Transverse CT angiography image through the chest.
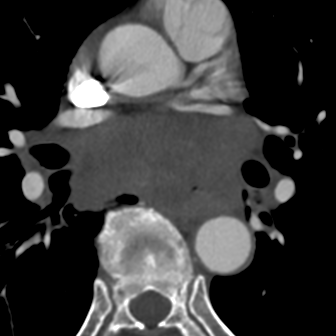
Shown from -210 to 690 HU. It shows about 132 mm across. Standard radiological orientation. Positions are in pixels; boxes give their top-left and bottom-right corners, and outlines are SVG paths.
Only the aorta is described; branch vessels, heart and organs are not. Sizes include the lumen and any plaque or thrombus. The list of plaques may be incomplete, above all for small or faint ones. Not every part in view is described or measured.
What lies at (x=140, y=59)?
Contrast-filled lumen of the proximal ascending aorta.
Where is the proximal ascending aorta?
x1=99 y1=24 x2=181 y2=94.
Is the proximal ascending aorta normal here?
Single lumen, without aneurysm or stenosis.
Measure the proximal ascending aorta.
Short axis about 26 mm (oblique cut).
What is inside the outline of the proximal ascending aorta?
Contrast-filled lumen: about 380 HU.
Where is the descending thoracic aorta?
x1=196 y1=217 x2=255 y2=272.
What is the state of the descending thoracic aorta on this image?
Single lumen, without aneurysm or stenosis.
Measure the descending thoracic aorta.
Diameter about 23 mm.
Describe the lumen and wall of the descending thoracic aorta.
Contrast-filled lumen: about 390 HU.